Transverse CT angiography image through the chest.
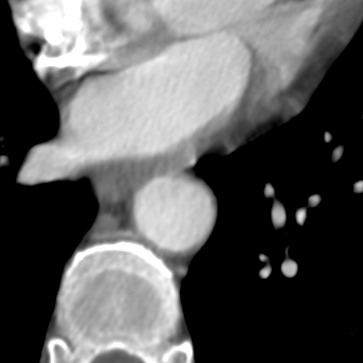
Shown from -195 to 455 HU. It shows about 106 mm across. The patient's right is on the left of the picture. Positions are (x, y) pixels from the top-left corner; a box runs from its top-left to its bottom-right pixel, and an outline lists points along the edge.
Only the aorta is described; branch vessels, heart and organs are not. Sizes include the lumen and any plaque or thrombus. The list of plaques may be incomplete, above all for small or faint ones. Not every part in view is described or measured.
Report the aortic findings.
Descending aorta (133, 174)-(213, 251): not aneurysmal, dissected or narrowed, measuring 24 by 22 mm. Contrast-filled lumen: about 310 HU.